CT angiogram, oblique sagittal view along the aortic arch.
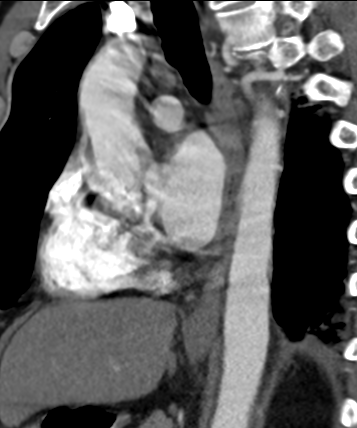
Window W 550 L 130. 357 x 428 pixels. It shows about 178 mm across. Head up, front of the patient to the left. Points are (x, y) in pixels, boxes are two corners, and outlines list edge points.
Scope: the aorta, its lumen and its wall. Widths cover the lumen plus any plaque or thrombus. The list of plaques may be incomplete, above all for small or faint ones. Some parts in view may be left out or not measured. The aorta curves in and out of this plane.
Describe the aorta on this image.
Ascending aorta outline (119, 42) (128, 42) (138, 49) (140, 61) (140, 69) (134, 70) (137, 77) (131, 79) (136, 89) (131, 96) (130, 113) (137, 131) (138, 146) (134, 149) (137, 156) (95, 156) (81, 109) (81, 84) (85, 72) (104, 47): single lumen, without aneurysm or stenosis, greatest width here about 26 mm.
Aorta from the descending thoracic part to the diaphragm outline (261, 114) (272, 120) (277, 130) (278, 165) (274, 172) (270, 249) (265, 268) (267, 341) (245, 427) (212, 427) (225, 375) (225, 317) (231, 286) (229, 273) (242, 213) (242, 183): not aneurysmal, dissected or narrowed, greatest width here about 21 mm.